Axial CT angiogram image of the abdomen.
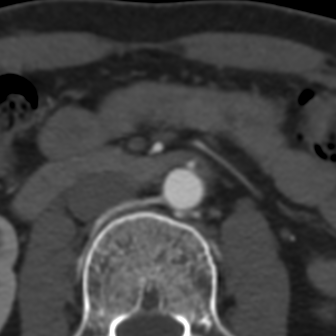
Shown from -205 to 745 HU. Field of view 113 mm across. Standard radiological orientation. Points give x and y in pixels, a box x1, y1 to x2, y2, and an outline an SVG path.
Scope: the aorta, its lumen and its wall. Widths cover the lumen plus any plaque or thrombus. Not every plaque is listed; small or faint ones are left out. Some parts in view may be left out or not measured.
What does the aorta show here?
Abdominal aorta x1=163 y1=169 x2=202 y2=210: normal, diameter about 14 mm.